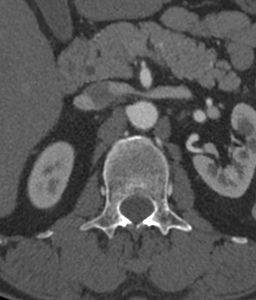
Transverse CT angiography image through the abdomen.
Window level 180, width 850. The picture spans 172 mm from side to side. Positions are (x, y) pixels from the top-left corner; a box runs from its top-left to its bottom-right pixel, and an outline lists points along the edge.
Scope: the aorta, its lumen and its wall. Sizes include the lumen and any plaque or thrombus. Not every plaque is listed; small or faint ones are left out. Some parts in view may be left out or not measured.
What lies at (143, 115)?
Lumen of the abdominal aorta.
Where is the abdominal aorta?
(127, 102)-(156, 127).
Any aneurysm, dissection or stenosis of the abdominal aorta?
No aneurysm, dissection or stenosis.
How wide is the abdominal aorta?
Measuring 20 by 17 mm.
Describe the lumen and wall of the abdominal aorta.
Lumen: about 320 HU.